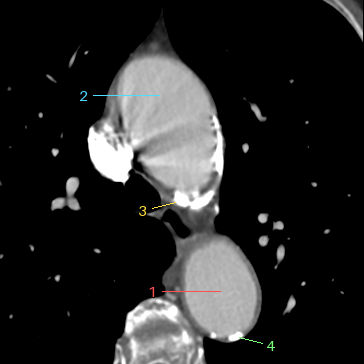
CT angiography of the chest, axial slice.
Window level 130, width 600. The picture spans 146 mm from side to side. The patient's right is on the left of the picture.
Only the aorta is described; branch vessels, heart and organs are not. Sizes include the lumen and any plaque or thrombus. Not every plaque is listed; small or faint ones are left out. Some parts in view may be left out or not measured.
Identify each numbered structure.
1. Contrast-filled lumen of the descending aorta.
2. Contrast-filled lumen of the ascending aorta.
3. Calcified plaque in the ascending aorta.
4. Calcified plaque in the descending aorta.
No dissection or stenosis here. Atherosclerosis, with calcified plaque.